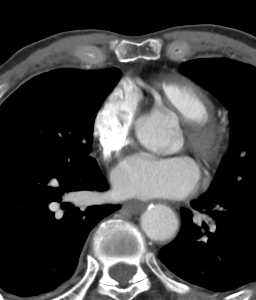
Axial CT angiography image of the chest.
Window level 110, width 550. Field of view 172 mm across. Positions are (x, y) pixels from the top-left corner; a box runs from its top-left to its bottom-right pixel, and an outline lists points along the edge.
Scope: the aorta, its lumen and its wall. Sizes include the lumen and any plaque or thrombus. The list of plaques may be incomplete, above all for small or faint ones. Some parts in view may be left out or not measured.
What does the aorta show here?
[{"segment": "descending aorta", "location": "(142, 205)-(176, 239)", "finding": "no aneurysm, dissection or stenosis", "size": "25 x 23 mm", "lumen": "near 250 HU", "calcified plaque": "(151, 206), on the right anterior side"}]